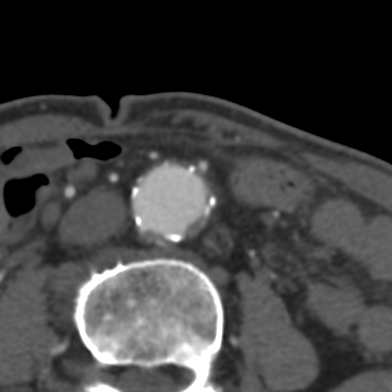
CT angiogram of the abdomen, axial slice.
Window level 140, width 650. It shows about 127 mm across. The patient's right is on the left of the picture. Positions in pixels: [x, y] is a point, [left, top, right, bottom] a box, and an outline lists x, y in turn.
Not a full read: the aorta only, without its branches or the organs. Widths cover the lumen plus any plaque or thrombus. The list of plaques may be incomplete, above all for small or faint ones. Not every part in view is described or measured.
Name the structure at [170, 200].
Contrast-filled lumen of the abdominal aorta.
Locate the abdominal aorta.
[128, 156, 216, 249].
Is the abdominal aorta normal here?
Wider than usual; no dissection or stenosis.
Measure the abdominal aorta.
29 x 28 mm.
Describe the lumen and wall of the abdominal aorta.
Contrast-filled lumen: outline [165, 163, 188, 169, 190, 179, 199, 177, 206, 188, 207, 204, 182, 235, 168, 237, 142, 226, 142, 219, 134, 214, 134, 204, 142, 199, 137, 195, 138, 180]. Non-calcified plaque or thrombus: outline [168, 156, 184, 158, 188, 164, 178, 166, 166, 161, 145, 176, 140, 175, 148, 163], on the anterior side; outline [199, 218, 205, 219, 206, 225, 198, 226, 199, 234, 187, 240, 186, 229], on the left posterior side. Calcified plaque: [135, 191], along the right wall.